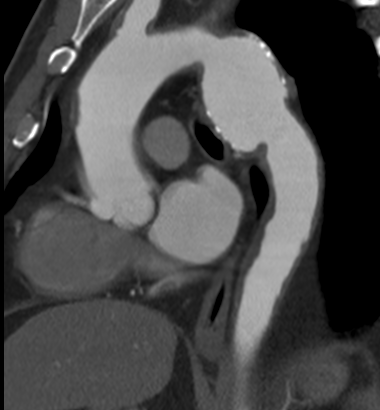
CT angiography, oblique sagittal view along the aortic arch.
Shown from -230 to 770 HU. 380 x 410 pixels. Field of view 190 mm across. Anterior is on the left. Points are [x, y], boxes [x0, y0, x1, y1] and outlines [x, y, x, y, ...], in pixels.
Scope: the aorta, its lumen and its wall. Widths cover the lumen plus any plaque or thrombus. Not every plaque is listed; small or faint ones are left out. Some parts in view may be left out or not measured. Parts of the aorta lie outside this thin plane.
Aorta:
Aorta from the ascending part to the arch outline [125, 22, 140, 24, 150, 37, 189, 29, 197, 29, 208, 36, 199, 60, 172, 66, 172, 71, 150, 92, 128, 135, 131, 158, 97, 171, 87, 171, 77, 137, 81, 117, 79, 90, 98, 57, 116, 38, 112, 32, 122, 29]: not aneurysmal, dissected or narrowed, up to about 32 mm wide on this picture.
Aorta from the arch to the descending thoracic part [200, 29, 301, 168]: aneurysm, up to about 41 mm wide on this picture. Wall calcification: [218, 129]; [262, 45].
Descending thoracic aorta outline [302, 129, 318, 165, 316, 216, 302, 253, 296, 255, 283, 277, 267, 321, 247, 355, 243, 349, 239, 350, 237, 325, 247, 277, 261, 255, 268, 225, 276, 213, 277, 190, 272, 167]: not aneurysmal, dissected or narrowed, greatest width here about 22 mm.
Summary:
Aneurysm of the aortic arch and descending thoracic aorta. Aortic wall calcification.